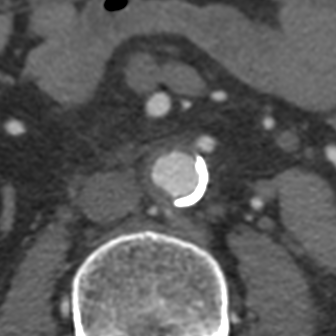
Axial CT angiogram image of the abdomen.
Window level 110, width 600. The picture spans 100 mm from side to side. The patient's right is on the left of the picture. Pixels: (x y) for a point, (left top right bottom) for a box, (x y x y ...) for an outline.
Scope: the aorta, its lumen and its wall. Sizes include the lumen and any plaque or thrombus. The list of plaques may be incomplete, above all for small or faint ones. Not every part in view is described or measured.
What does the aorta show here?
Abdominal aorta outline (171 153 201 157 208 164 208 187 191 206 179 206 169 192 153 181 155 162): no aneurysm, dissection or stenosis, 18 x 15 mm. Lumen: outline (171 153 181 153 196 163 197 187 184 197 173 196 153 180 155 162). Wall calcification: (196 196), along the left posterior wall.